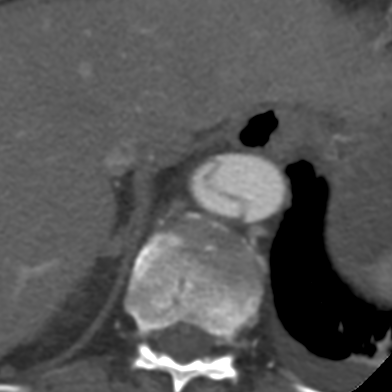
Axial CT angiogram image of the aorta.
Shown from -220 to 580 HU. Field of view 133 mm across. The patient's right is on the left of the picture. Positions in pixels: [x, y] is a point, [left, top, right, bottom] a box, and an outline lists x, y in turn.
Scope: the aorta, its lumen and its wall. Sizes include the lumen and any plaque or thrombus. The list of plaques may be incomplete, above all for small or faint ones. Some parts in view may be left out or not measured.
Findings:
Aorta [194, 155, 281, 220]: dissection, short axis about 22 mm (oblique cut). True lumen: outline [204, 165, 210, 166, 203, 175, 206, 185, 212, 189, 216, 187, 220, 195, 239, 206, 233, 216, 206, 208, 194, 194, 194, 175], on the right side. False lumen: outline [244, 155, 267, 161, 281, 177, 280, 203, 267, 216, 257, 220, 245, 219, 243, 209, 247, 205, 240, 196, 224, 192, 213, 183, 222, 157], along the left wall, near 330 HU.
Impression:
Dissection of the aorta.